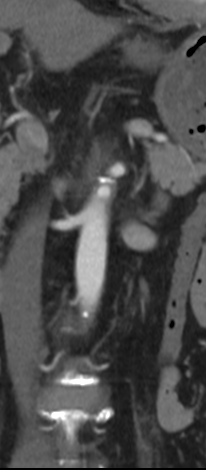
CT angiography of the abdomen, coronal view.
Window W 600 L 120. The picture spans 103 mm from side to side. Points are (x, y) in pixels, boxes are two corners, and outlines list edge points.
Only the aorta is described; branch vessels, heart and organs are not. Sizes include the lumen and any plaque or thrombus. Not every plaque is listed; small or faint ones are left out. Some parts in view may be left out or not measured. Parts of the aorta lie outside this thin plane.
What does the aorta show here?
Abdominal aorta: (77, 206)-(108, 303)
- finding: single lumen, without aneurysm or stenosis
- size: up to about 14 mm wide on this picture